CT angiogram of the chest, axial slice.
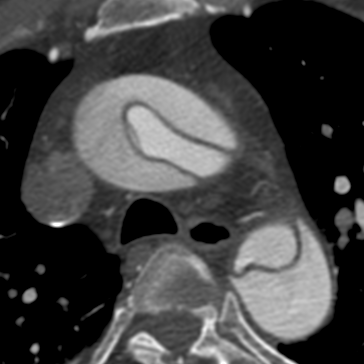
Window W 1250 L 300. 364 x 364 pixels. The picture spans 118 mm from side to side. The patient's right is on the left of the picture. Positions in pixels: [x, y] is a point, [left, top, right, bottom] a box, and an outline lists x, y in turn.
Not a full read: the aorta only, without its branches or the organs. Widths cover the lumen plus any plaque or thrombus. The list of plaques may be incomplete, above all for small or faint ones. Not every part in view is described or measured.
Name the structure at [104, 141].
False lumen of the ascending aorta.
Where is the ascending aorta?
[72, 75, 238, 191].
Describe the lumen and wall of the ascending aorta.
True lumen: outline [127, 104, 150, 104, 162, 111, 162, 117, 173, 130, 184, 132, 204, 146, 221, 145, 231, 149, 230, 164, 221, 173, 201, 179, 161, 158, 147, 158, 139, 150, 136, 131, 126, 117], on the left side, about 600 HU. False lumen: [104, 141], around most of the circumference, near 420 HU.
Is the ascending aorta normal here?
Dissected, with a true and a false lumen.
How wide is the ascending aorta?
About 38 mm wide, cut at a slant.
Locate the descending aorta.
[229, 219, 333, 339].
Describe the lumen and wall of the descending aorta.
True lumen: outline [274, 219, 284, 219, 294, 230, 298, 244, 294, 262, 287, 269, 256, 267, 250, 263, 242, 273, 235, 273, 233, 260, 243, 236], along the right anterior wall. False lumen: [304, 294], along the left posterior wall, about 560 HU.
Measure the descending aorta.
About 32 mm wide, cut at a slant.
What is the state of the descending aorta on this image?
Dissection.
The ascending aorta is involved: Stanford type A.